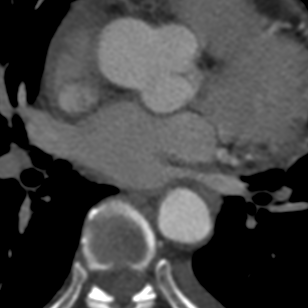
Transverse CT angiography image through the chest.
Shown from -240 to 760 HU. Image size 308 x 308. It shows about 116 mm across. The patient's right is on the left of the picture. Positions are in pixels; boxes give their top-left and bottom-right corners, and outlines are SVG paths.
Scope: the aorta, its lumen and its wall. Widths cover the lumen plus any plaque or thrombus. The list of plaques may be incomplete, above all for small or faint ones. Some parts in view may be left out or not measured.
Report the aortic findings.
Proximal ascending aorta outline M117 20H139L151 29L178 25L185 27L196 38V53L193 56L196 90L178 108L171 112H157L142 99L138 88L112 81L101 70L99 42L103 31Z: single lumen, without aneurysm or stenosis, about 25 mm wide, cut at a slant. Lumen: near 300 HU.
Descending thoracic aorta outline M176 188H186L196 193L209 211L211 228L196 242L174 240L165 236L158 227L160 205Z: single lumen, without aneurysm or stenosis, measuring 21 by 20 mm.